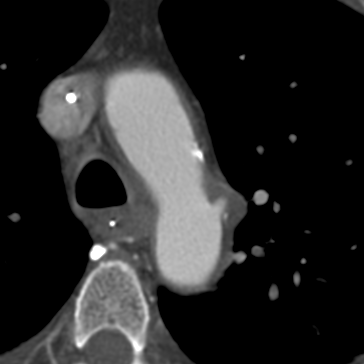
CT angiogram of the upper chest, axial slice.
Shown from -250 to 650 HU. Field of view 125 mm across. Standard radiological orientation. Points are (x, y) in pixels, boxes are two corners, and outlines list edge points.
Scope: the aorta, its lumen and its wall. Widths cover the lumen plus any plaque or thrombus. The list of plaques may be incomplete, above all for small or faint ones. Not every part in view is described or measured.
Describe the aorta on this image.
Aortic arch outline (120, 73) (161, 75) (173, 87) (190, 129) (196, 135) (202, 151) (200, 186) (206, 200) (220, 214) (220, 250) (212, 270) (200, 284) (176, 284) (162, 273) (156, 262) (158, 199) (123, 151) (106, 111) (106, 87): not aneurysmal, dissected or narrowed, cut lengthwise, about 25 mm wide. Wall calcification: (199, 154).